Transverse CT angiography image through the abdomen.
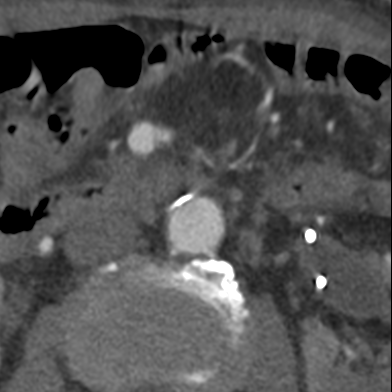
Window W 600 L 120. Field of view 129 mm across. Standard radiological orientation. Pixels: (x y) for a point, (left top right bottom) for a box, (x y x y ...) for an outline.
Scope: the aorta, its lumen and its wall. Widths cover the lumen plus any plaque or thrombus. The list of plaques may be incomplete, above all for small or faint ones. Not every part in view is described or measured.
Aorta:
Abdominal aorta outline (182 196 207 198 221 210 223 232 209 254 184 254 176 250 163 233 167 209): not aneurysmal, dissected or narrowed, measuring 20 by 19 mm. Wall calcification: (183 199), along the right anterior wall.
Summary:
No aneurysm, dissection or stenosis here. Atherosclerosis, with aortic wall calcification.